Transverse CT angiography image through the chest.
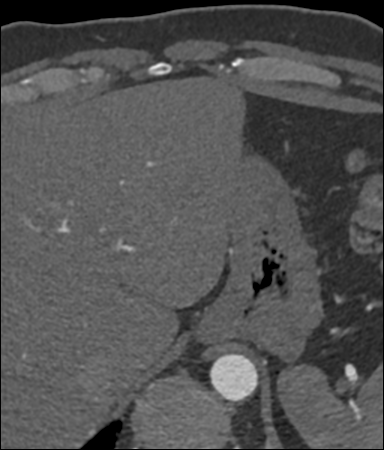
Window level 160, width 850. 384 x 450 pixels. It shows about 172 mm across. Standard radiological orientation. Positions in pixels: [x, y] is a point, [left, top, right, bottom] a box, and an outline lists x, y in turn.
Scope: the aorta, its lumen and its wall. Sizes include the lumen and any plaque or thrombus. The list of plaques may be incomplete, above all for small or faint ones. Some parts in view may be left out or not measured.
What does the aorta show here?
Descending aorta: outline [225, 354, 240, 354, 254, 365, 257, 384, 252, 392, 242, 399, 225, 398, 213, 386, 210, 371, 213, 363]
- finding: no aneurysm, dissection or stenosis
- size: 22 x 20 mm
- contrast-filled lumen: about 340 HU